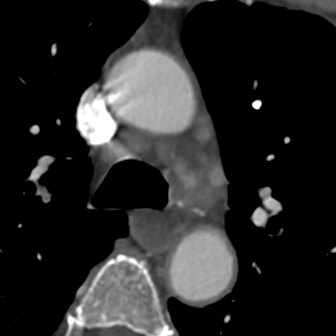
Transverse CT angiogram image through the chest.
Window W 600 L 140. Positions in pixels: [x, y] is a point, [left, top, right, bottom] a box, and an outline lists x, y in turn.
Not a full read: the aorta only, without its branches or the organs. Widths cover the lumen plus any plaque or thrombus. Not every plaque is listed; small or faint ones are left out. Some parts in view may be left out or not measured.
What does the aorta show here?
Ascending aorta [105, 51, 192, 131]: single lumen, without aneurysm or stenosis.
Descending aorta [171, 232, 231, 299]: no aneurysm, dissection or stenosis.